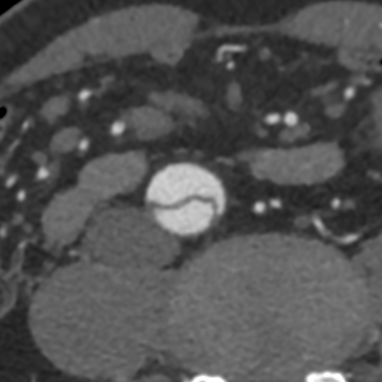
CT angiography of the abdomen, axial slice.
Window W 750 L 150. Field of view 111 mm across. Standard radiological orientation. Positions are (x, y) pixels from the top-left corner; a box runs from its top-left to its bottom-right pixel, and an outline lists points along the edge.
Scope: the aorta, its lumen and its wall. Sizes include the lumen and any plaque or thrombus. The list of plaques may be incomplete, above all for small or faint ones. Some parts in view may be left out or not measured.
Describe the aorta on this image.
[{"segment": "abdominal aorta", "location": "outline (170, 166) (199, 168) (220, 187) (211, 217) (197, 231) (173, 231) (156, 217) (149, 187)", "finding": "dissected, with a true and a false lumen", "size": "20 x 19 mm", "true lumen": "outline (192, 200) (208, 203) (213, 210) (208, 222) (197, 231) (173, 231) (156, 217) (157, 212) (178, 209), on the posterior side, near 340 HU", "false lumen": "outline (170, 166) (203, 170) (217, 182) (220, 195) (194, 192) (166, 204) (150, 199) (149, 187) (154, 178), along the anterior wall, about 350 HU"}]